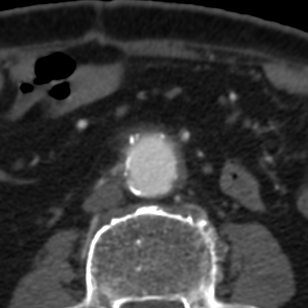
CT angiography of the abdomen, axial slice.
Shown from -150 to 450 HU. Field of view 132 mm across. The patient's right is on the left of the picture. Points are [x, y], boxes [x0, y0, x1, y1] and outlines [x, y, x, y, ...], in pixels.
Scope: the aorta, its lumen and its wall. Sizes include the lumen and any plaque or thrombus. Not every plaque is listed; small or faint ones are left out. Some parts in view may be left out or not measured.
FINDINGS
Abdominal aorta [116, 129, 185, 198]: aneurysmal, 30 x 30 mm. Lumen: [151, 164], about 270 HU. Non-calcified plaque or thrombus: outline [124, 142, 129, 143, 129, 148, 124, 162, 118, 166, 122, 168, 122, 174, 126, 178, 124, 186, 116, 170, 117, 153], along the right wall; [144, 132], on the anterior side; outline [168, 134, 179, 143, 185, 157, 184, 174, 174, 189, 172, 181, 178, 177, 180, 170, 175, 166, 177, 161, 171, 145, 165, 139], along the left wall. Wall calcification: [131, 140], on the right anterior side; [136, 192], on the right posterior side.
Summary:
Aneurysm of the abdominal aorta. Calcified plaque and non-calcified plaque or thrombus.